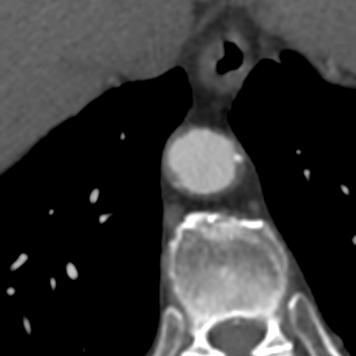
Transverse CT angiogram image through the chest.
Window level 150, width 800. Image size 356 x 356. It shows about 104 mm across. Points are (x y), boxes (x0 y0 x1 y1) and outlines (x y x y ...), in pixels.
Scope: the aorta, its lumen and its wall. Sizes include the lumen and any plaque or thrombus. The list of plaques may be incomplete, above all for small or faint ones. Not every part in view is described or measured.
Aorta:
Descending aorta (168 130 240 193): single lumen, without aneurysm or stenosis, 21 x 18 mm.
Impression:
No aneurysm, dissection or stenosis here.